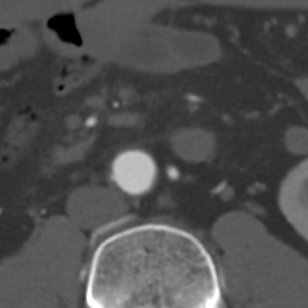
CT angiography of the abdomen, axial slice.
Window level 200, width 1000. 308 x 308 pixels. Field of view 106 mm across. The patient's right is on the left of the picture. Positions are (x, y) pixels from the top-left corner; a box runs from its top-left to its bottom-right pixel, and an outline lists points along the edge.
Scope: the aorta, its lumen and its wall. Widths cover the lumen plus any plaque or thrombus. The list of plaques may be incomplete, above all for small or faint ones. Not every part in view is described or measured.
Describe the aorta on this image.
Abdominal aorta outline (124, 152) (142, 152) (154, 162) (154, 177) (139, 194) (126, 192) (112, 178) (114, 160): no aneurysm, dissection or stenosis, measuring 15 by 14 mm. Lumen: near 440 HU.